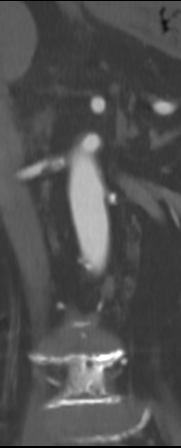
Coronal CT angiography reformat of the abdominal aorta.
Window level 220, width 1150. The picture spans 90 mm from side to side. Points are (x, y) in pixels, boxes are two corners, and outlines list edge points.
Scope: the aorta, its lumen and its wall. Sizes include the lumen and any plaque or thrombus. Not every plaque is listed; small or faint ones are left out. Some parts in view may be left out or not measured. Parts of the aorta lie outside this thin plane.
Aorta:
Abdominal aorta (68, 144)-(109, 271): no aneurysm, dissection or stenosis, up to about 18 mm wide on this picture.
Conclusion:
No aneurysm, dissection or stenosis here.